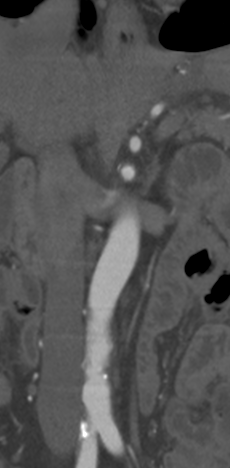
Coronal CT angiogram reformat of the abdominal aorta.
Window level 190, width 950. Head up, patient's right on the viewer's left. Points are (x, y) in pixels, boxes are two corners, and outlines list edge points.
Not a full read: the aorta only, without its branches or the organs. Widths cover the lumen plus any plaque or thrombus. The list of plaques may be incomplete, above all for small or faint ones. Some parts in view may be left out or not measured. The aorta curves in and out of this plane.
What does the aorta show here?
Abdominal aorta outline (124, 218) (135, 220) (136, 254) (106, 321) (106, 337) (116, 349) (110, 368) (102, 369) (109, 391) (111, 421) (118, 434) (80, 434) (79, 423) (89, 417) (82, 397) (88, 379) (88, 329) (93, 319) (89, 305) (91, 285) (111, 233): single lumen, without aneurysm or stenosis. Non-calcified plaque or thrombus: outline (112, 345) (116, 347) (113, 351) (113, 359) (110, 367) (105, 368) (107, 354). Wall calcification: (84, 434).